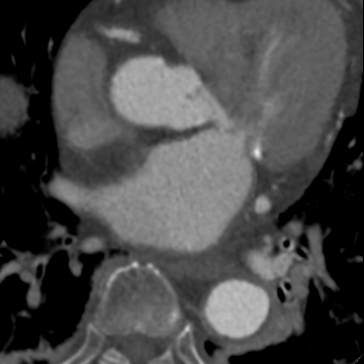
Transverse CT angiogram image through the chest.
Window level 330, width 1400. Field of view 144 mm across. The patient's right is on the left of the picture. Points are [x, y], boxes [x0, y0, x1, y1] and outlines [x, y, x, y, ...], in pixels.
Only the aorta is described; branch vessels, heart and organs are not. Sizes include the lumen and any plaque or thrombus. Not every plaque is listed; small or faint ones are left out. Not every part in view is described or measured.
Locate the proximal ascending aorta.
[108, 56, 219, 135].
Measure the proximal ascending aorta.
Short axis about 28 mm (oblique cut).
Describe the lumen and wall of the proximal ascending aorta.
Lumen: [142, 101].
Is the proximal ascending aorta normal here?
No aneurysm, dissection or stenosis.
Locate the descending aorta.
[203, 280, 270, 338].
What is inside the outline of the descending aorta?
Lumen: about 620 HU.
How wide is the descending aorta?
Measuring 26 by 23 mm.
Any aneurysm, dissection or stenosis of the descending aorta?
Not aneurysmal, dissected or narrowed.